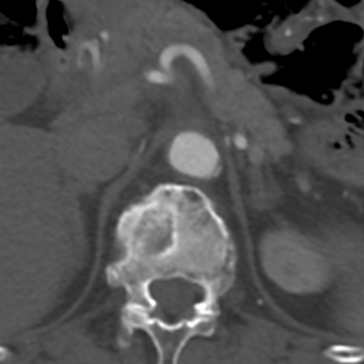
Axial CT angiogram image of the aorta.
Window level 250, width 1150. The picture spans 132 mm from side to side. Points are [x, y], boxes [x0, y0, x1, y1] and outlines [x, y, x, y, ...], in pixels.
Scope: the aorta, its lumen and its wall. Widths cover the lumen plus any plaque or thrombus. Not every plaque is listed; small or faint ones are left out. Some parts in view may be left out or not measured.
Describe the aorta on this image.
Aorta: [168, 132, 221, 177]
- finding: single lumen, without aneurysm or stenosis
- size: about 16 mm wide, cut at a slant